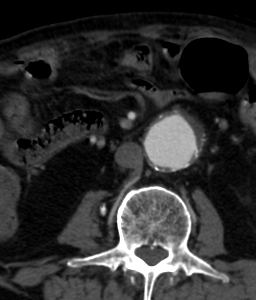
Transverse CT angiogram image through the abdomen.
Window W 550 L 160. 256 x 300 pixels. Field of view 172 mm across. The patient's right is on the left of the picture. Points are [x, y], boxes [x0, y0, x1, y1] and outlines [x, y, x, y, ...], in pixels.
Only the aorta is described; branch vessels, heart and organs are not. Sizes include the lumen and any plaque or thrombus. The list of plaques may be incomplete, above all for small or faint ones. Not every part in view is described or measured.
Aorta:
Abdominal aorta [143, 110, 202, 170]: aneurysmal, diameter about 40 mm. Patent lumen: outline [175, 114, 181, 116, 192, 129, 196, 144, 194, 148, 197, 150, 191, 152, 190, 159, 185, 159, 179, 165, 181, 167, 178, 169, 174, 166, 164, 167, 153, 164, 149, 159, 144, 144, 150, 128, 155, 123, 165, 117], near 260 HU. Non-calcified plaque or thrombus: outline [180, 113, 191, 117, 198, 124, 200, 129, 197, 131, 199, 134, 197, 140, 193, 129, 179, 114], on the left anterior side. Wall calcification: [156, 168], along the right posterior wall.
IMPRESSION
Aneurysm of the abdominal aorta. Calcified plaque and non-calcified plaque or thrombus.